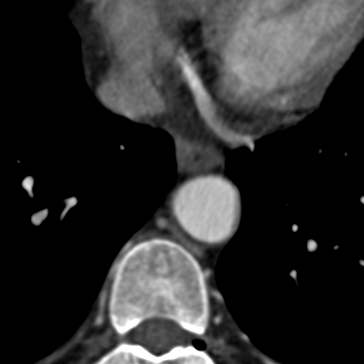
Axial CT angiography image of the chest.
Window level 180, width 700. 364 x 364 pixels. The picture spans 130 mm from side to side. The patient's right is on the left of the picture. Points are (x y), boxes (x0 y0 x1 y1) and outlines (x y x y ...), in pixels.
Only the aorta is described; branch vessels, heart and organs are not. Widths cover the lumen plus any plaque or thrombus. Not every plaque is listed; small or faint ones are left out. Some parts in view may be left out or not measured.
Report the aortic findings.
[{"segment": "descending thoracic aorta", "location": "(173 178 236 240)", "finding": "not aneurysmal, dissected or narrowed", "size": "diameter about 23 mm"}]